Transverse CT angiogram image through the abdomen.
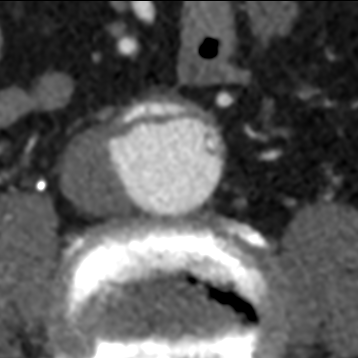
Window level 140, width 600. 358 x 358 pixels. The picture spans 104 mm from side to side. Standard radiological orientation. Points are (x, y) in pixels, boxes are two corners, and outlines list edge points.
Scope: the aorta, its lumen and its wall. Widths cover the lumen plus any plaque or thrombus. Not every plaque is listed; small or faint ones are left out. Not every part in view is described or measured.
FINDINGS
Abdominal aorta (112, 104)-(219, 213): dissected, with a true and a false lumen, diameter about 32 mm. True lumen: (156, 109), on the anterior side, near 300 HU. False lumen: outline (184, 117) (204, 126) (200, 134) (205, 150) (219, 159) (219, 175) (200, 204) (177, 213) (158, 213) (130, 196) (112, 160) (112, 140) (124, 145) (125, 137) (135, 127) (147, 129) (149, 124) (166, 124), near 310 HU.
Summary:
Dissection of the abdominal aorta.